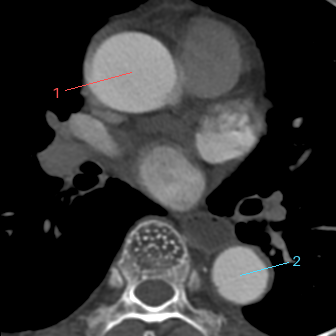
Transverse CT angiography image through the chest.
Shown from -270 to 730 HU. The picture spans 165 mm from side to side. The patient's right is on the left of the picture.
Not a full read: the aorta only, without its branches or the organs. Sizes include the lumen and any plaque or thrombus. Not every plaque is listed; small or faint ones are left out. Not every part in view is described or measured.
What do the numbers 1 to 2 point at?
1. Lumen of the proximal ascending aorta.
2. Lumen of the descending thoracic aorta.
Mild dilatation of the proximal ascending aorta.